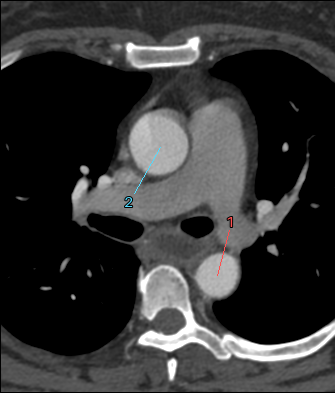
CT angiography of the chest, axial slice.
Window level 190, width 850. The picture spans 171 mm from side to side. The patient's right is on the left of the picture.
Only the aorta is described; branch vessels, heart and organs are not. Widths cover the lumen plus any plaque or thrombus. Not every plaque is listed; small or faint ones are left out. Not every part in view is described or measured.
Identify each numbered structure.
1. Contrast-filled lumen of the descending aorta.
2. Contrast-filled lumen of the ascending aorta.
No aneurysm, dissection or stenosis here.